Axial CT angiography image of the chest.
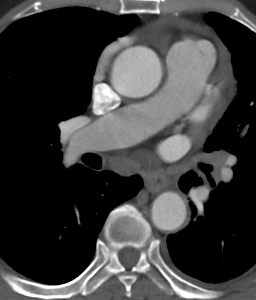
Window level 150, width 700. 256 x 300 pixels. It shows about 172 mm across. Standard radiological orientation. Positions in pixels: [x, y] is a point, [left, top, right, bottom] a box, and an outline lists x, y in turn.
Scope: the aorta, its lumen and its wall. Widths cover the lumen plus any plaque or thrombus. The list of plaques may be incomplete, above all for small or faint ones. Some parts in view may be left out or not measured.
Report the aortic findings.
[{"segment": "ascending aorta", "location": "[112, 46, 161, 96]", "finding": "not aneurysmal, dissected or narrowed", "size": "diameter about 34 mm"},
{"segment": "descending aorta", "location": "[152, 192, 185, 229]", "finding": "not aneurysmal, dissected or narrowed", "size": "measuring 26 by 23 mm", "lumen": "about 270 HU"}]